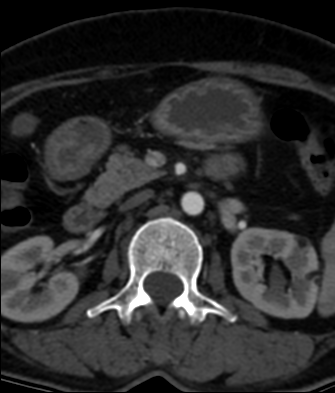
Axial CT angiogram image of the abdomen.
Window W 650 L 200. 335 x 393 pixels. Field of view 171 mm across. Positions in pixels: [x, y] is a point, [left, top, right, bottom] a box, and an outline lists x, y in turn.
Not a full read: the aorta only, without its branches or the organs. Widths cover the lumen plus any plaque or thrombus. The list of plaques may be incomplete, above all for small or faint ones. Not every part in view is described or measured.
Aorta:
Abdominal aorta [183, 194, 201, 213]: normal, 11 x 10 mm. Patent lumen: near 320 HU.
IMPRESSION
Normal aorta here.